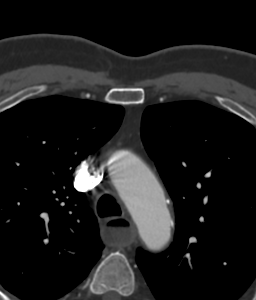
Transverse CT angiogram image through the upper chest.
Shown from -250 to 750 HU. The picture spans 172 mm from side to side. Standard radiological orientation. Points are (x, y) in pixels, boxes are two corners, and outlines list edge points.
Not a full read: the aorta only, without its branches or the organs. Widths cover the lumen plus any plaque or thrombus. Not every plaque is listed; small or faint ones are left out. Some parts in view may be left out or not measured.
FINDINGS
Aortic arch outline (118, 151) (127, 151) (135, 156) (153, 175) (163, 195) (168, 199) (166, 208) (172, 226) (169, 229) (167, 240) (159, 247) (150, 247) (142, 238) (136, 222) (113, 182) (108, 160): not aneurysmal, dissected or narrowed, cut lengthwise, about 26 mm wide. Patent lumen: about 400 HU. Calcified plaque: (167, 201).
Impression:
No aneurysm, dissection or stenosis here. Atherosclerosis, with calcified plaque.